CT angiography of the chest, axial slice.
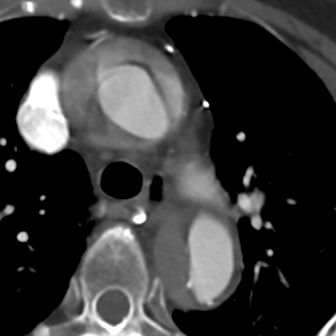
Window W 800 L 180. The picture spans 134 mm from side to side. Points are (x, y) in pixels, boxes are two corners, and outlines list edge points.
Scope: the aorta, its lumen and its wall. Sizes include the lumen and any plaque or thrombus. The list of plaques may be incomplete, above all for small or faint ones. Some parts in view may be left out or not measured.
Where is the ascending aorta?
Outline (104, 43) (139, 45) (176, 77) (179, 87) (178, 107) (169, 118) (166, 129) (157, 138) (130, 133) (117, 145) (97, 147) (85, 142) (74, 128) (66, 104) (71, 62) (81, 52).
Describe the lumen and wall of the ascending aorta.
True lumen: outline (103, 64) (105, 69) (120, 65) (137, 67) (149, 77) (168, 120) (166, 129) (157, 138) (142, 137) (128, 131) (113, 121) (103, 109) (98, 93) (100, 83) (96, 79) (98, 67), on the left posterior side, near 340 HU. False lumen: (88, 112), about 120 HU.
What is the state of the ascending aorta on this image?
Dissection, with two lumens.
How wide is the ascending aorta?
Diameter about 44 mm.
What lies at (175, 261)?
False lumen of the descending thoracic aorta.
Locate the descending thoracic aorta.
Outline (199, 217) (216, 220) (235, 242) (238, 252) (237, 275) (219, 295) (204, 293) (198, 298) (184, 298) (164, 280) (160, 269) (160, 252) (167, 237) (176, 228).
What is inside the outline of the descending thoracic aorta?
True lumen: outline (199, 217) (216, 220) (226, 230) (231, 242) (233, 266) (230, 277) (223, 286) (208, 293) (196, 293) (185, 287) (190, 271) (189, 233), on the left side. False lumen: outline (190, 222) (189, 271) (184, 287) (191, 289) (196, 298) (184, 298) (176, 293) (164, 280) (160, 269) (160, 252) (167, 237) (176, 228), on the right side; (235, 255), along the left wall.
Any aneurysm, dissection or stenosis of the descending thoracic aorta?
Dissection, with two lumens.
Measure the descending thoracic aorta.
32 x 32 mm.
Stanford type A dissection, since it involves the ascending aorta.